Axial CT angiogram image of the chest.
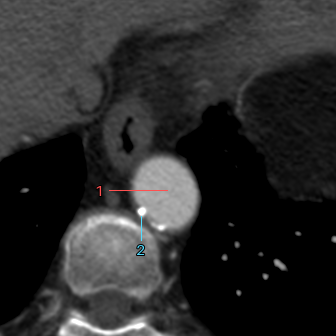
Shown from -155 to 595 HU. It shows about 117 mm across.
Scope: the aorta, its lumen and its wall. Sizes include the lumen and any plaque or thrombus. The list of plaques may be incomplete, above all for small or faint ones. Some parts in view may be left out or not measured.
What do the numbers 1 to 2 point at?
1. Lumen of the descending aorta.
2. Wall calcification in the descending aorta.
No aneurysm, dissection or stenosis here. Atherosclerosis, with calcified plaque.